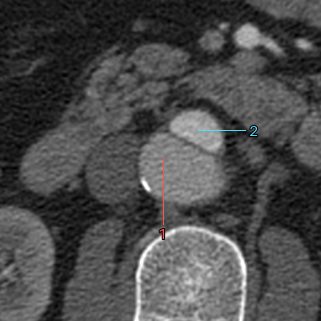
CT angiogram of the abdomen, axial slice.
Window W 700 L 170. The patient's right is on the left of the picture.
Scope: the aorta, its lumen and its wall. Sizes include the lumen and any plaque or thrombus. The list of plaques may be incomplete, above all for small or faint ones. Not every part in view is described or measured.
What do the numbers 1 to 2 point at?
1. False lumen of the abdominal aorta.
2. True lumen of the abdominal aorta.
Dissection of the abdominal aorta.